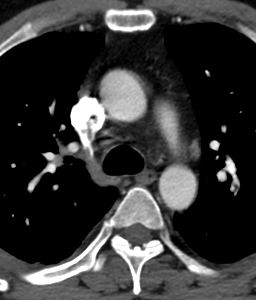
Axial CT angiography image of the chest.
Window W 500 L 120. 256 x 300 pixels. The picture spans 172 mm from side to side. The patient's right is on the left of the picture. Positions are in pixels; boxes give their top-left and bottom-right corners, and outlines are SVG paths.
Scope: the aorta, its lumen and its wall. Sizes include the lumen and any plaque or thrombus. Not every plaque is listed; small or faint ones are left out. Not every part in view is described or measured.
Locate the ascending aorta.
x1=103 y1=72 x2=144 y2=120.
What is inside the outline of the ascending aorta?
Lumen: near 240 HU.
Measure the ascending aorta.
Short axis about 26 mm (oblique cut).
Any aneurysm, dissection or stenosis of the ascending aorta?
Unremarkable.
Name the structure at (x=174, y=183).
Lumen of the descending aorta.
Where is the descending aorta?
x1=160 y1=168 x2=195 y2=207.
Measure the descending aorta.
About 24 mm wide, cut at a slant.
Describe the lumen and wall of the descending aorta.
Lumen: about 230 HU.
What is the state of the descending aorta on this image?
Unremarkable.